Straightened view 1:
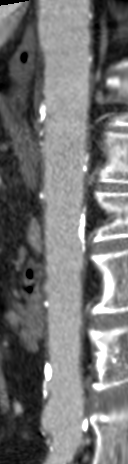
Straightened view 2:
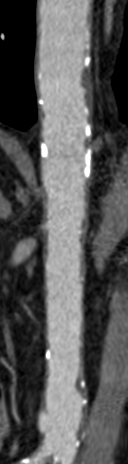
Straightened (curved planar) CT angiography reformats of the aorta in two planes at right angles.
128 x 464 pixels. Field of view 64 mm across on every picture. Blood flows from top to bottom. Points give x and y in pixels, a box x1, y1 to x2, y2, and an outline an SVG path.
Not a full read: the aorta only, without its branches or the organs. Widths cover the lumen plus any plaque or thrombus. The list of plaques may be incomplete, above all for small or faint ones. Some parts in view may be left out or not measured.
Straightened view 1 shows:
[{"segment": "aorta from the descending thoracic part to the abdominal part", "location": "x1=35 y1=0 x2=91 y2=463", "finding": "not aneurysmal, dissected or narrowed", "size": "up to about 26 mm wide on this picture", "non-calcified wall material": "outline M40 67L44 68V83L38 88L36 77Z; (x=41, y=59)", "wall calcification": "(x=43, y=114); (x=46, y=303); (x=48, y=371); (x=81, y=231); (x=84, y=168); (x=85, y=425)"}]
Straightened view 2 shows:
[{"segment": "aorta from the descending thoracic part to the abdominal part", "location": "x1=36 y1=0 x2=93 y2=463", "finding": "no aneurysm, dissection or stenosis", "size": "up to about 27 mm wide on this picture", "non-calcified wall material": "(x=82, y=427); (x=85, y=80)", "wall calcification": "(x=44, y=152); (x=87, y=60); (x=88, y=157)"}]
IMPRESSION
No aneurysm, dissection or stenosis here. Atherosclerosis, with calcified plaque and non-calcified plaque or thrombus.